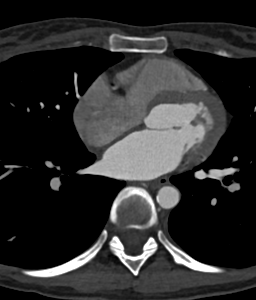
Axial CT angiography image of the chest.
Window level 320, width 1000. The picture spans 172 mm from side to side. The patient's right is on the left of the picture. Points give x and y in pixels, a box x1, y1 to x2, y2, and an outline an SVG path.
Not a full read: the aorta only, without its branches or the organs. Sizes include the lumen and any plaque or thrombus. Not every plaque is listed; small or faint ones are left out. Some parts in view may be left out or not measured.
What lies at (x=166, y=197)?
Lumen of the descending aorta.
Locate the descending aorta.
x1=156 y1=187 x2=177 y2=207.
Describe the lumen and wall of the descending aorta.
Lumen: near 450 HU.
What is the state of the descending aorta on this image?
No aneurysm, dissection or stenosis.
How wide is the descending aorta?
Measuring 15 by 14 mm.